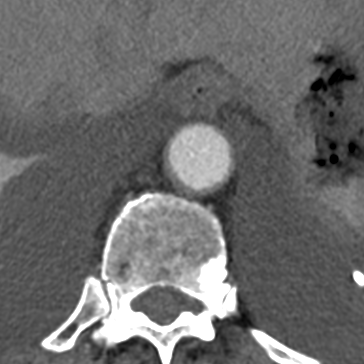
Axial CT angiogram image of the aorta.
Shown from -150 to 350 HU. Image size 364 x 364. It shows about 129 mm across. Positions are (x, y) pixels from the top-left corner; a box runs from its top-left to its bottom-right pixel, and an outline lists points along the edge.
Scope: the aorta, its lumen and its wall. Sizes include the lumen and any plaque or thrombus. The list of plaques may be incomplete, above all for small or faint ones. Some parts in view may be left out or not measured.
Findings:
Aorta (170, 125)-(229, 189): no aneurysm, dissection or stenosis, 23 x 21 mm.
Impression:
No aneurysm, dissection or stenosis here.